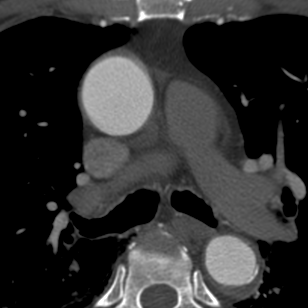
CT angiogram of the chest, axial slice.
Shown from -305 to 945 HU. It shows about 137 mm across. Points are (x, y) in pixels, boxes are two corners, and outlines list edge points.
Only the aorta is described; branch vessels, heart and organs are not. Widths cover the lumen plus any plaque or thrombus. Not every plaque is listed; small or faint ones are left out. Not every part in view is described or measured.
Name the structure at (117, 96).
Lumen of the proximal ascending aorta.
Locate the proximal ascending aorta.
(82, 57)-(152, 134).
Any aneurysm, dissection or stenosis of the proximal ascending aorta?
No aneurysm, dissection or stenosis.
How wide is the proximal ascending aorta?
About 33 mm across.
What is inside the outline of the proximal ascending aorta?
Lumen: about 520 HU.
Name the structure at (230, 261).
Lumen of the descending thoracic aorta.
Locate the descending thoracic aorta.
(206, 237)-(260, 292).
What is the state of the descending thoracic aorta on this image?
No aneurysm, dissection or stenosis.
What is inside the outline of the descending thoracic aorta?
Lumen: about 500 HU. Non-calcified wall material: (234, 288), on the posterior side, about 90 HU.
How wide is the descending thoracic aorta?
Measuring 27 by 23 mm.